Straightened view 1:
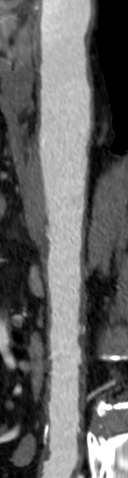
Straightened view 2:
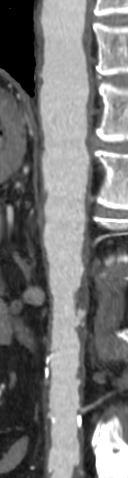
CT angiography: the aorta straightened along its center line, two perpendicular views.
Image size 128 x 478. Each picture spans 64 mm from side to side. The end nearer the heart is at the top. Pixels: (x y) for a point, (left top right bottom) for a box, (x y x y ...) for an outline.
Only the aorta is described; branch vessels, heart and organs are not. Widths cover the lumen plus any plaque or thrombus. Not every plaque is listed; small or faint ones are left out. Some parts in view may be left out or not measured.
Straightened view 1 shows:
Aorta from the descending thoracic part to the abdominal part outline (43 0 89 0 89 121 75 306 80 431 75 436 76 461 68 477 59 477 49 462 52 451 46 433 52 390 53 306 48 269 50 222 40 154 42 103 37 100): no aneurysm, dissection or stenosis, greatest width here about 25 mm. Non-calcified plaque or thrombus: (87 36); (87 72). Wall calcification: (46 429).
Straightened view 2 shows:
Aorta from the descending thoracic part to the abdominal part outline (44 0 85 0 82 31 90 33 93 53 92 93 84 106 83 271 72 302 80 313 73 328 81 424 70 477 48 474 57 472 49 465 52 386 45 360 52 353 55 306 44 243 49 196 36 88): single lumen, without aneurysm or stenosis, up to about 26 mm wide on this picture. Non-calcified plaque or thrombus: (41 52); (87 44). Wall calcification: (47 372); (48 359); (79 419).
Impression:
No aneurysm, dissection or stenosis here. Atherosclerosis, with calcified and non-calcified wall material.